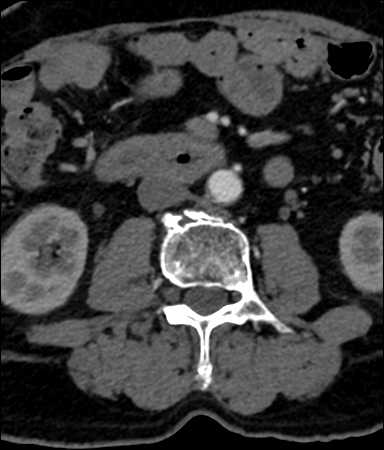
Axial CT angiography image of the abdomen.
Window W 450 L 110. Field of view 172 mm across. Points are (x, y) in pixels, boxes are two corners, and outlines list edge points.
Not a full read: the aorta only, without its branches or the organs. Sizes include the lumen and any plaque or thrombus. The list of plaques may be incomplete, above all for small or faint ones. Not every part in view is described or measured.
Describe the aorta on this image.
Abdominal aorta: outline (219, 171) (227, 171) (233, 176) (239, 183) (239, 192) (221, 204) (214, 204) (207, 197) (206, 186)
- finding: single lumen, without aneurysm or stenosis
- size: measuring 16 by 14 mm
- lumen: near 210 HU
- non-calcified plaque or thrombus: (211, 196), on the right posterior side, near 80 HU